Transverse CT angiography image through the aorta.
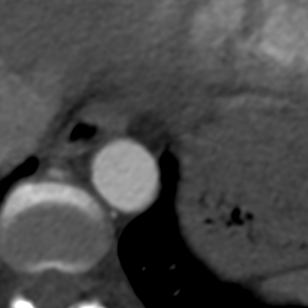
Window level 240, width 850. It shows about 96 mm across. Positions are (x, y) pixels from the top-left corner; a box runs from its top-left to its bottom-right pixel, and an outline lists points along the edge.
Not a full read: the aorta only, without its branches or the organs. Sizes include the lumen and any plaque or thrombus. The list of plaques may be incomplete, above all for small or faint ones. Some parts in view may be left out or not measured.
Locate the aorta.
(93, 141)-(157, 209).
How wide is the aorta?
22 x 20 mm.
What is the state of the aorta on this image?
Unremarkable.
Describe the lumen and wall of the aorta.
Lumen: near 350 HU.